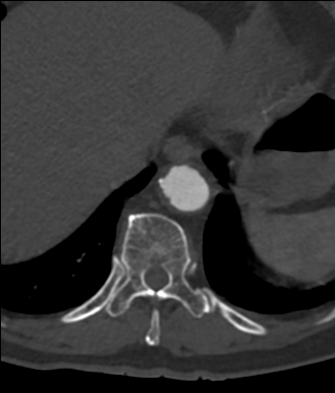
CT angiogram of the chest, axial slice.
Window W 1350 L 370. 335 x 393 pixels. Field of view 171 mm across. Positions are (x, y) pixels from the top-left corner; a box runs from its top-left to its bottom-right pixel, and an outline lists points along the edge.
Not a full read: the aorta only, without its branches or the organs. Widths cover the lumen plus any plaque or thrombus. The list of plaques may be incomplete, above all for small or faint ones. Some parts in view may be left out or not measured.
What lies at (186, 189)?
Lumen of the descending thoracic aorta.
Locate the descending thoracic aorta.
(156, 162)-(211, 213).
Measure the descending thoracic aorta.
About 28 mm across.
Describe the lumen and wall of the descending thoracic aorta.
Lumen: (186, 189). Non-calcified plaque or thrombus: (165, 172), on the right anterior side; (167, 200), on the right posterior side; (202, 173), along the left anterior wall.
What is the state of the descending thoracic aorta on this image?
Not aneurysmal, dissected or narrowed.